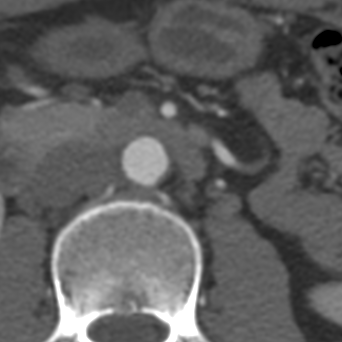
Axial CT angiography image of the abdomen.
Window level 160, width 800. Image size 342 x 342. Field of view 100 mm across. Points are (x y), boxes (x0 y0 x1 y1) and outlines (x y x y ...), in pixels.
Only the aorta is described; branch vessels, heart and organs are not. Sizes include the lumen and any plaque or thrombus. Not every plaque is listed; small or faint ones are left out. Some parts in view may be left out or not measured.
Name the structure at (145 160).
Contrast-filled lumen of the abdominal aorta.
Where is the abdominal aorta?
(125 139 165 184).
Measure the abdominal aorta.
Measuring 13 by 12 mm.
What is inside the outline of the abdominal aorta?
Contrast-filled lumen: about 310 HU.
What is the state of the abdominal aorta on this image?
Normal.